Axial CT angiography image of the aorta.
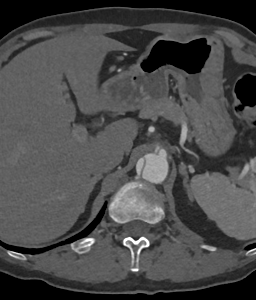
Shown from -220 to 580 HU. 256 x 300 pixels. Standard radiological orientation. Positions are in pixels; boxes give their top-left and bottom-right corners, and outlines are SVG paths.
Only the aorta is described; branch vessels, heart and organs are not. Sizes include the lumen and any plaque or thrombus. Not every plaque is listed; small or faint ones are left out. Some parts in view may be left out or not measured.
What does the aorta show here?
Aorta outline M163 149L169 156L165 178L160 183L150 184L138 178L136 176V163L138 159L147 153H155Z: dissected, with a true and a false lumen. True lumen: (x=140, y=164), along the right wall. False lumen: (x=155, y=168), near 290 HU.